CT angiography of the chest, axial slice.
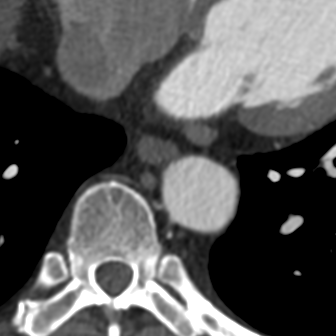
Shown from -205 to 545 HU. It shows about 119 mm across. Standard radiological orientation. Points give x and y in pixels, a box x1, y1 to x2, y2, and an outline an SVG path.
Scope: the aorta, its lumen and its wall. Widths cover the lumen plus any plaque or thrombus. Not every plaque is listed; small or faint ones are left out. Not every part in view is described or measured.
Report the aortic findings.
Descending aorta: x1=164 y1=157 x2=235 y2=230
- finding: unremarkable
- size: diameter about 26 mm
- lumen: about 320 HU